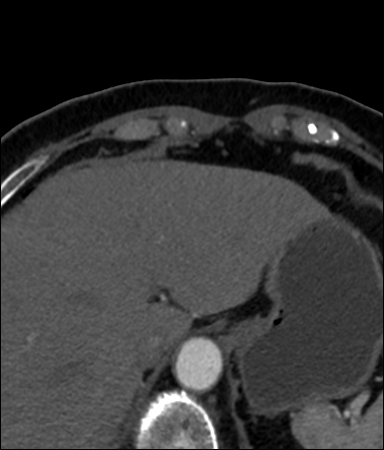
Axial CT angiography image of the aorta.
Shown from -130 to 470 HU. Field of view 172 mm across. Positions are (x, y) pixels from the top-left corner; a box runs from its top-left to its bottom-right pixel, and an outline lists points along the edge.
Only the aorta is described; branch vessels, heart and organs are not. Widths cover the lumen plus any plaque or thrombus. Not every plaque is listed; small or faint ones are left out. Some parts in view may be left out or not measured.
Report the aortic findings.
Aorta (171, 339)-(219, 392): not aneurysmal, dissected or narrowed, measuring 23 by 22 mm. Contrast-filled lumen: near 280 HU. Non-calcified plaque or thrombus: (174, 360), on the right side.